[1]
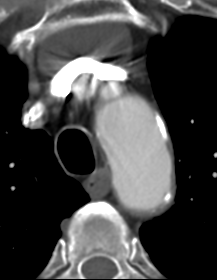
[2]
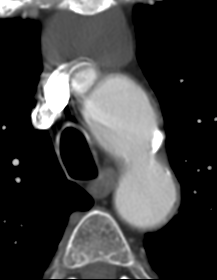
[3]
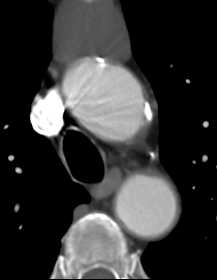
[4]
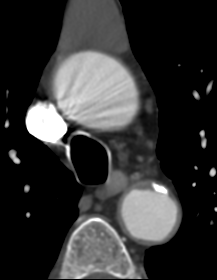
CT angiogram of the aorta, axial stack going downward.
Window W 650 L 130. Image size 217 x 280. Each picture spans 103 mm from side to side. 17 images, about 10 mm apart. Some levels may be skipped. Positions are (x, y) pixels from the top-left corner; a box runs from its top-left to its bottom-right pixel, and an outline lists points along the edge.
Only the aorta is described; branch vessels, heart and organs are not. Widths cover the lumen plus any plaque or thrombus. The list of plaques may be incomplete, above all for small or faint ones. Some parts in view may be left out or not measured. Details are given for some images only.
Image 1. Aortic arch outline (112, 92) (141, 102) (150, 111) (155, 111) (163, 122) (166, 131) (163, 145) (170, 162) (170, 197) (152, 207) (128, 206) (113, 183) (112, 165) (103, 147) (98, 123) (98, 114) (109, 103) (109, 95): no aneurysm, dissection or stenosis, cut lengthwise, about 29 mm wide. Wall calcification: (162, 129); (167, 197).
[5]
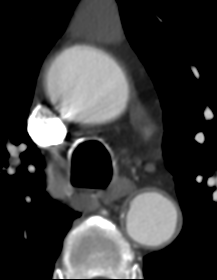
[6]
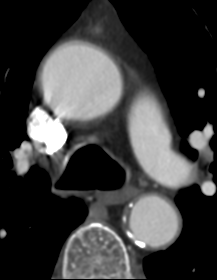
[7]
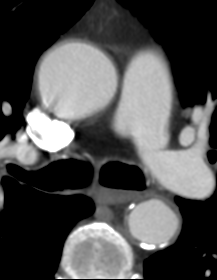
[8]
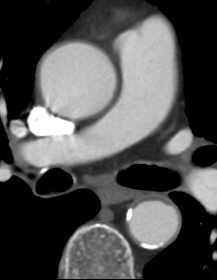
Image 6. Ascending aorta outline (68, 46) (91, 47) (103, 54) (118, 73) (118, 97) (106, 110) (91, 117) (58, 117) (53, 107) (44, 98) (44, 67) (53, 54): slightly wide (borderline), with no dissection or stenosis, 37 x 34 mm. Descending thoracic aorta outline (147, 190) (167, 194) (177, 205) (180, 222) (176, 233) (164, 244) (140, 248) (126, 234) (123, 214) (127, 203) (136, 194): no aneurysm, dissection or stenosis, 28 x 27 mm. Patent lumen: (153, 221). Non-calcified plaque or thrombus: (127, 220), on the right side; (160, 195), on the left anterior side. Wall calcification: (130, 235), on the right posterior side; (131, 205), on the right anterior side; (141, 244), on the posterior side.
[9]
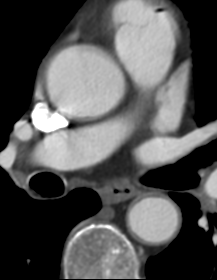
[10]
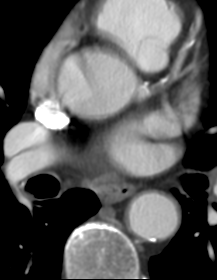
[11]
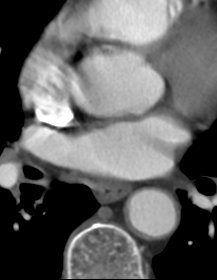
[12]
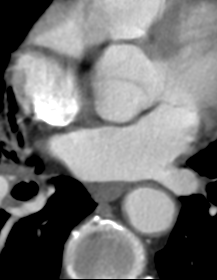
Image 10. Proximal ascending aorta outline (85, 46) (115, 47) (131, 66) (129, 83) (131, 98) (114, 115) (102, 121) (86, 121) (77, 117) (64, 108) (57, 99) (57, 78) (64, 57): slightly wide (borderline), with no dissection or stenosis, measuring 38 by 36 mm. Descending thoracic aorta outline (147, 194) (157, 194) (165, 198) (176, 213) (174, 227) (156, 241) (150, 241) (139, 234) (130, 224) (132, 205): not aneurysmal, dissected or narrowed, measuring 22 by 21 mm. Wall calcification: (153, 239), along the posterior wall.
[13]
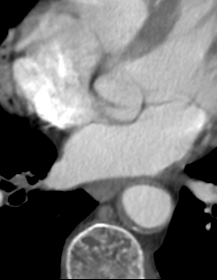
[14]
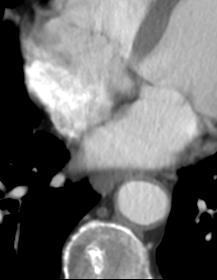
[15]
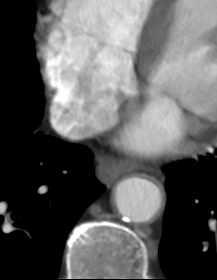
Image 15. Descending thoracic aorta outline (133, 176) (149, 177) (156, 181) (163, 191) (162, 211) (154, 220) (145, 224) (126, 223) (117, 214) (113, 204) (117, 186) (123, 180): not aneurysmal, dissected or narrowed, diameter about 24 mm. Patent lumen: (138, 199). Wall calcification: (125, 219), on the right posterior side.
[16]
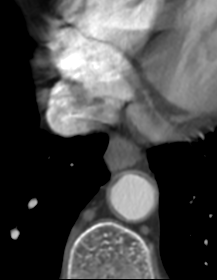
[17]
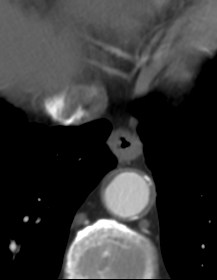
Image 16. Descending thoracic aorta outline (131, 171) (149, 176) (155, 182) (159, 192) (155, 209) (139, 220) (130, 220) (121, 216) (110, 200) (110, 192) (115, 181): single lumen, without aneurysm or stenosis, about 23 mm across. Patent lumen: (132, 196).
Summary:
Mild dilatation of the proximal ascending aorta and descending thoracic aorta, seen from images 4 to 9. No dissection or stenosis on these images. Atherosclerosis, with calcified plaque and non-calcified plaque or thrombus.